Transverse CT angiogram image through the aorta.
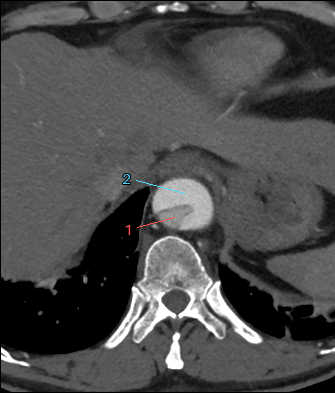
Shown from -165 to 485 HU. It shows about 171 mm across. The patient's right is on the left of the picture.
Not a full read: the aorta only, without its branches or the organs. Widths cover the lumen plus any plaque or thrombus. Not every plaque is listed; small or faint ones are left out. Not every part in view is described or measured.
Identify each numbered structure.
1. True lumen of the aorta.
2. False lumen of the aorta.
Dissection of the aorta.